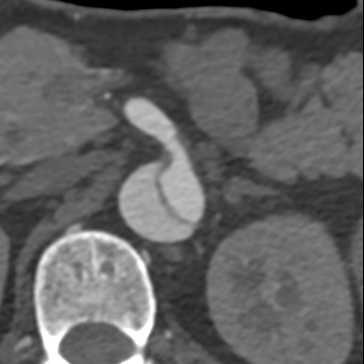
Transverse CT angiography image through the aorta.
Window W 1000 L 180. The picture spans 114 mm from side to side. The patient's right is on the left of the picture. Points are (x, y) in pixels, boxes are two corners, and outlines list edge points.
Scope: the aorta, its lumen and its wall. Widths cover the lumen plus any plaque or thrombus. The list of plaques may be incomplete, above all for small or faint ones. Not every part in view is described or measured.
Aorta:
Aorta outline (170, 154) (183, 154) (190, 161) (203, 193) (203, 212) (192, 232) (183, 239) (153, 241) (136, 232) (123, 217) (120, 189) (140, 167) (159, 163): dissection, with two lumens, 27 x 26 mm. True lumen: (182, 191), on the left anterior side, about 390 HU. False lumen: outline (151, 163) (158, 164) (154, 183) (163, 196) (160, 202) (173, 212) (175, 225) (185, 232) (176, 241) (149, 239) (136, 232) (120, 212) (123, 184) (140, 167), on the right posterior side, about 320 HU.
Impression:
Dissection of the aorta.